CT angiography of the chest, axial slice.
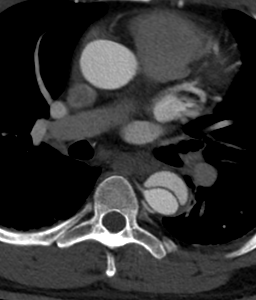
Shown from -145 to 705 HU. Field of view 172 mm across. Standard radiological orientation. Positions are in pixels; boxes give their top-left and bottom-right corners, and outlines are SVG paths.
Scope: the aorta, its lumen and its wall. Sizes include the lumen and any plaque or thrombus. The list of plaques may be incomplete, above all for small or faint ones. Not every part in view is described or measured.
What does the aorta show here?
Descending thoracic aorta: x1=142 y1=171 x2=187 y2=214
- finding: dissection, with two lumens
- size: measuring 30 by 27 mm
- true lumen: (x=162, y=201), along the right posterior wall
- false lumen: outline M161 171H169L175 174L183 182L187 190L185 201L167 187L157 185L150 188L144 186V183L151 175Z, along the anterior wall, about 370 HU